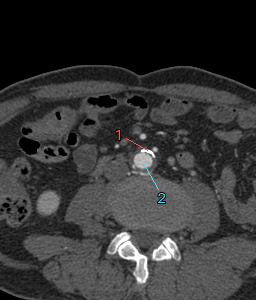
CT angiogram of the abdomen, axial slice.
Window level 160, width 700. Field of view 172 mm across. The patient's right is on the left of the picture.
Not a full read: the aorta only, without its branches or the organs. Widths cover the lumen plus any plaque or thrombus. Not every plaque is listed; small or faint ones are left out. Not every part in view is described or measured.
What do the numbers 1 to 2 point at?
1. Calcified plaque in the abdominal aorta.
2. Lumen of the abdominal aorta.
No aneurysm, dissection or stenosis here. Atherosclerosis, with aortic wall calcification.